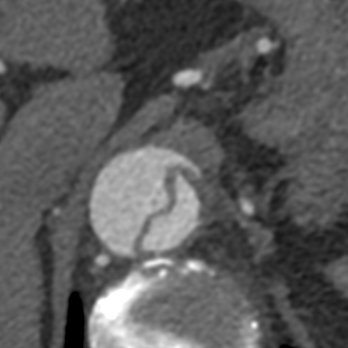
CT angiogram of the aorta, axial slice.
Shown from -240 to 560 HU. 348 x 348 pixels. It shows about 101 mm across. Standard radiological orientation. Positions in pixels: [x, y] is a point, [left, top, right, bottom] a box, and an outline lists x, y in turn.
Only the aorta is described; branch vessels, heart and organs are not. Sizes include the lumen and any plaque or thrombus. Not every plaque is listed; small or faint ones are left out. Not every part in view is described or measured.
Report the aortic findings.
[{"segment": "aorta", "location": "[91, 149, 207, 254]", "finding": "dissected, with a true and a false lumen", "size": "35 x 30 mm", "true lumen": "outline [179, 176, 190, 188, 188, 195, 198, 200, 197, 224, 167, 249, 144, 249, 143, 237, 150, 226, 161, 215, 168, 215, 176, 204], on the left posterior side", "false lumen": "outline [141, 149, 165, 149, 171, 153, 170, 166, 165, 168, 161, 183, 165, 205, 142, 221, 131, 243, 131, 253, 122, 254, 95, 230, 91, 199, 97, 177, 118, 156, 134, 152, 140, 155], on the right side, about 290 HU", "non-calcified wall material": "[145, 228], on the posterior side; [192, 179], on the left side"}]